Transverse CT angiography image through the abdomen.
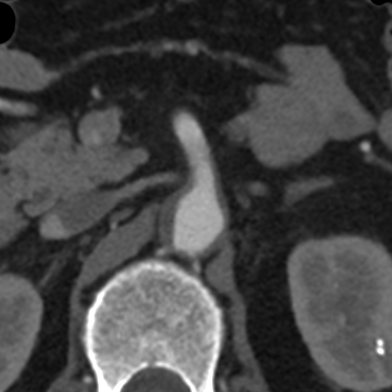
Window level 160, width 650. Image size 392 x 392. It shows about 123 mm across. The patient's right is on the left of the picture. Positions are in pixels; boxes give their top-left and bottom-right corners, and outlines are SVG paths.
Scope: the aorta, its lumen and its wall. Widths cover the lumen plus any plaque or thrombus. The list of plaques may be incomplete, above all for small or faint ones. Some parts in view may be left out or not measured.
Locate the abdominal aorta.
x1=175 y1=195 x2=221 y2=249.
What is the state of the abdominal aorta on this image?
Not aneurysmal, dissected or narrowed.
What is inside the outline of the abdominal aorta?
Contrast-filled lumen: about 270 HU.
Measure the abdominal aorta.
About 15 mm wide, cut at a slant.